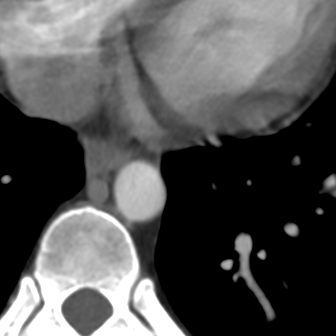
CT angiogram of the chest, axial slice.
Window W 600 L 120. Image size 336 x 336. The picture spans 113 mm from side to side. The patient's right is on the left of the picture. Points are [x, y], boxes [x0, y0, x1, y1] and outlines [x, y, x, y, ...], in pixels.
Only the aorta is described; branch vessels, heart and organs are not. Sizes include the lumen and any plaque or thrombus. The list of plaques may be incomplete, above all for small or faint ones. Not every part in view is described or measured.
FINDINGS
Descending aorta [115, 163, 162, 218]: normal, measuring 19 by 16 mm.
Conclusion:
Normal aorta here.